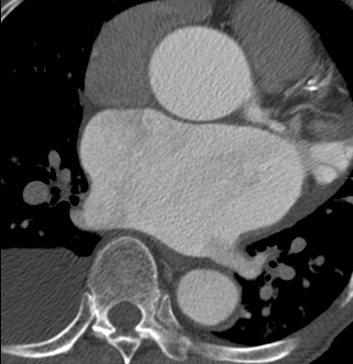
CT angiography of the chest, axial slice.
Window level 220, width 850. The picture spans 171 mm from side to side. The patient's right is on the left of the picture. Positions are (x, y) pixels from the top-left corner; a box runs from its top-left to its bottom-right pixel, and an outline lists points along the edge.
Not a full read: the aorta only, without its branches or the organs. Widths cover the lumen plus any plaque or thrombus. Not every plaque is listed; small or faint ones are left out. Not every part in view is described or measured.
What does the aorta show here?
Proximal ascending aorta (150, 28)-(250, 119): aneurysmal, 50 x 44 mm.
Descending aorta (177, 269)-(238, 325): not aneurysmal, dissected or narrowed, measuring 30 by 27 mm.